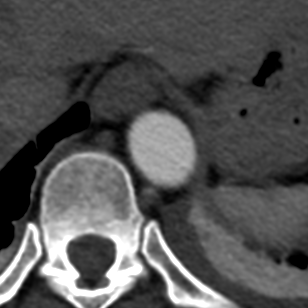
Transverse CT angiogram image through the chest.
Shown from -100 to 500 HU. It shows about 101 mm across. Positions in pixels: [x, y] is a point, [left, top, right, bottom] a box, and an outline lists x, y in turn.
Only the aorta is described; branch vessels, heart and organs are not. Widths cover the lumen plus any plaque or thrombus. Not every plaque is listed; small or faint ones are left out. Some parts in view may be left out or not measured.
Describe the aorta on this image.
Descending thoracic aorta: [132, 115, 195, 182]
- finding: normal
- size: about 20 mm wide, cut at a slant